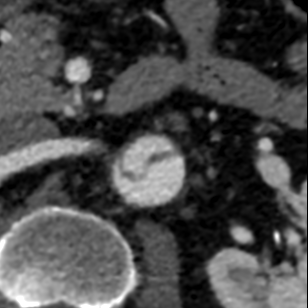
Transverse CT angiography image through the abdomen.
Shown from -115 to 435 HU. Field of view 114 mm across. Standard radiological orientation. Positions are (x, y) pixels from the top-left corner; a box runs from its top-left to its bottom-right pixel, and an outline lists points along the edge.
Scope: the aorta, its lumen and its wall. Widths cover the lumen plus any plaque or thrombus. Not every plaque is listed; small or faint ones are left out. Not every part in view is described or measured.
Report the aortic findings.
Abdominal aorta (114, 138)-(182, 203): dissection, diameter about 25 mm. True lumen: outline (142, 138) (161, 138) (171, 146) (169, 150) (152, 152) (144, 160) (147, 167) (163, 163) (148, 174) (136, 174) (123, 168) (127, 151), along the anterior wall. False lumen: outline (173, 156) (182, 161) (182, 179) (176, 192) (163, 201) (131, 201) (116, 184) (115, 172) (121, 178) (134, 182) (154, 173), along the posterior wall, about 280 HU.